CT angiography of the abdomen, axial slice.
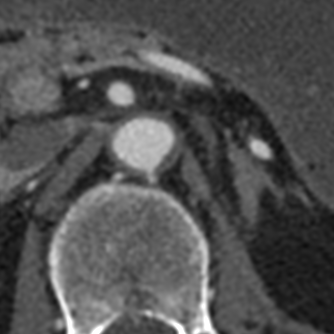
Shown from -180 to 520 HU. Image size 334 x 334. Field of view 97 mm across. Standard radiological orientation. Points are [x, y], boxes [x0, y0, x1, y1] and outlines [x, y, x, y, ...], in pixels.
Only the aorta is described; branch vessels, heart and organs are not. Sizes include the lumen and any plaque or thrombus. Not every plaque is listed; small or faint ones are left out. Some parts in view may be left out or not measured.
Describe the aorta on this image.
Abdominal aorta [113, 119, 172, 169]: no aneurysm, dissection or stenosis, 18 x 15 mm.